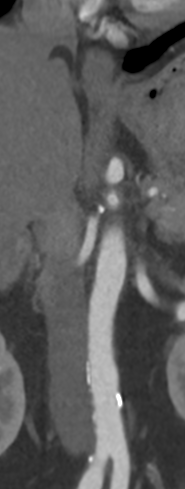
CT angiogram of the abdomen, coronal view.
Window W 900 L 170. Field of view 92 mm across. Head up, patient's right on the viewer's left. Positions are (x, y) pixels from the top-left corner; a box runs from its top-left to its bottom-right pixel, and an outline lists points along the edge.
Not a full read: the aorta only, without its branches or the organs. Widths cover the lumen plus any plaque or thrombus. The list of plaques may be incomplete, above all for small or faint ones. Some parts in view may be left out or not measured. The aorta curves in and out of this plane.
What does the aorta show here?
Abdominal aorta (86, 229)-(128, 460): single lumen, without aneurysm or stenosis, greatest width here about 15 mm. Wall calcification: (91, 459); (119, 399).